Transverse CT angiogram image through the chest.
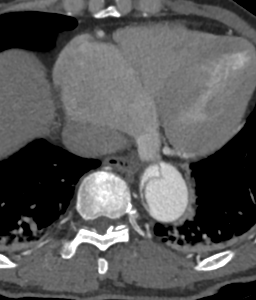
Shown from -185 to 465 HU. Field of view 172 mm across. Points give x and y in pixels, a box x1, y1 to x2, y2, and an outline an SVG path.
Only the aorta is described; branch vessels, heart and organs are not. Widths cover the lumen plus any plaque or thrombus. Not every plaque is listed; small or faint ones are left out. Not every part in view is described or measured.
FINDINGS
Descending aorta x1=141 y1=163 x2=186 y2=220: dissection, with two lumens, short axis about 29 mm (oblique cut). True lumen: outline M154 165L158 166V172L154 176H149L143 182L142 186L141 181L145 171L150 166Z, on the right anterior side. False lumen: (x=167, y=197), near 310 HU.
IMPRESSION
Dissection of the descending aorta.